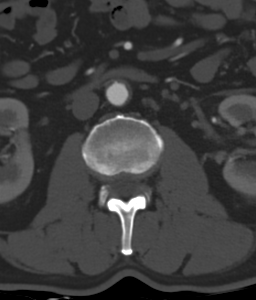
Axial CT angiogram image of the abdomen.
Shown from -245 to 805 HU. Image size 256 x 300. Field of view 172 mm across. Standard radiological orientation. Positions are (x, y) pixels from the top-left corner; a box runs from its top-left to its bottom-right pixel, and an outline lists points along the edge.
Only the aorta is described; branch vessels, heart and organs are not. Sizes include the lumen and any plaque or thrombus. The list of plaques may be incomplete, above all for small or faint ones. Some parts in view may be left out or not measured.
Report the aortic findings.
[{"segment": "abdominal aorta", "location": "(106, 81)-(130, 104)", "finding": "no aneurysm, dissection or stenosis", "size": "17 x 16 mm", "patent lumen": "outline (115, 81) (123, 84) (127, 90) (127, 97) (121, 104) (112, 103) (106, 95) (107, 89)"}]